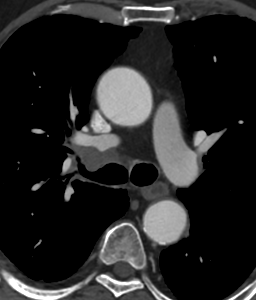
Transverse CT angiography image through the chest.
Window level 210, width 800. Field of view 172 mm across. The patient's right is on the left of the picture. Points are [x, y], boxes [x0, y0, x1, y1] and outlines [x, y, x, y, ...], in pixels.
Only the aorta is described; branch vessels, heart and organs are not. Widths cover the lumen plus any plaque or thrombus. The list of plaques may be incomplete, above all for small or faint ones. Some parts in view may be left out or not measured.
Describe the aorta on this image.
Ascending aorta [98, 68, 151, 124]: borderline calibre; not dissected or narrowed, diameter about 38 mm. Contrast-filled lumen: about 380 HU.
Descending thoracic aorta [144, 201, 187, 243]: single lumen, without aneurysm or stenosis, 30 x 29 mm. Non-calcified wall material: [184, 231], on the left posterior side, near 80 HU.